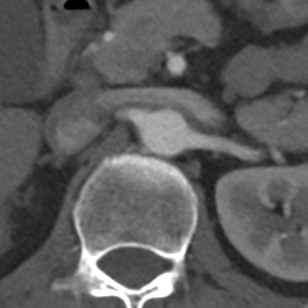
Axial CT angiogram image of the abdomen.
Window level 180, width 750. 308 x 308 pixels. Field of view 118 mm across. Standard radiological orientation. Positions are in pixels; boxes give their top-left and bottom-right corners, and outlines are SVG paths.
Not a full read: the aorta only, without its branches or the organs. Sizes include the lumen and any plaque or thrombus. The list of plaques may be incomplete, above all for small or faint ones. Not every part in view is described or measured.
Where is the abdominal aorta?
x1=141 y1=109 x2=189 y2=154.
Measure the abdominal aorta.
About 18 mm across.
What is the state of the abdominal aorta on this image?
Not aneurysmal, dissected or narrowed.
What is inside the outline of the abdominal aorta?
Contrast-filled lumen: near 290 HU.